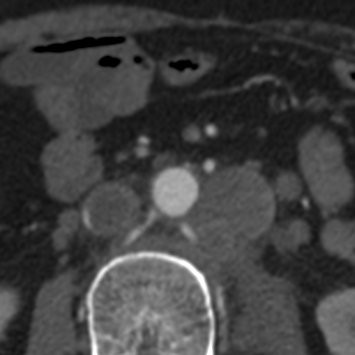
Axial CT angiography image of the abdomen.
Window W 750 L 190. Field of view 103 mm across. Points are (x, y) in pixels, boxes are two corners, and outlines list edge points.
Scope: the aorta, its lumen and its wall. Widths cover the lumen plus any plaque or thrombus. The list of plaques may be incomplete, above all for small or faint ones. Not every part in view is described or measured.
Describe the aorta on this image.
Abdominal aorta (154, 169)-(197, 214): unremarkable, 14 x 13 mm.